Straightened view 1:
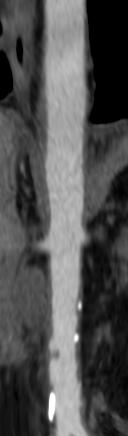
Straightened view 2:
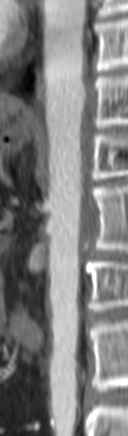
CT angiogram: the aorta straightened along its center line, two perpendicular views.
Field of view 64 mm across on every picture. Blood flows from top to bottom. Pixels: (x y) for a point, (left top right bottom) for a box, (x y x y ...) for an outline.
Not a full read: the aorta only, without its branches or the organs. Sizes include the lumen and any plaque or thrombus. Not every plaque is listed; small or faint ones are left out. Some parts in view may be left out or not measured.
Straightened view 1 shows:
Aorta from the descending thoracic part to the abdominal part (44 0 92 435): not aneurysmal, dissected or narrowed, greatest width here about 19 mm. Non-calcified plaque or thrombus: (50 310); outline (47 345 52 350 55 348 59 350 58 356 52 356 49 364 46 363 45 354); (81 413). Calcified plaque: (52 401); (76 337).
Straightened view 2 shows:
Aorta from the descending thoracic part to the abdominal part (43 0 84 435): not aneurysmal, dissected or narrowed, up to about 18 mm wide on this picture. Non-calcified plaque or thrombus: (76 353); (76 420).
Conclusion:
No aneurysm, dissection or stenosis here. Atherosclerosis, with calcified plaque and non-calcified plaque or thrombus.